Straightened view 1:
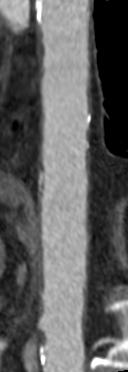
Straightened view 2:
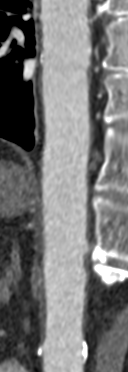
Straightened (curved planar) CT angiography reformats of the aorta in two planes at right angles.
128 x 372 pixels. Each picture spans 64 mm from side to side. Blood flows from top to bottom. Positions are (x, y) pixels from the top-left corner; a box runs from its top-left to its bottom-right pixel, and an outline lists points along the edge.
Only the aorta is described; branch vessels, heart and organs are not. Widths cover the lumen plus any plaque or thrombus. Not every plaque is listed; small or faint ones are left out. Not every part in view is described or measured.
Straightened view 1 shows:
Aorta from the descending thoracic part to the abdominal part: (33, 0)-(99, 371)
- finding: single lumen, without aneurysm or stenosis
- size: up to about 30 mm wide on this picture
- non-calcified wall material: outline (34, 21) (42, 32) (44, 47) (41, 87) (44, 118) (42, 130) (39, 129) (37, 105) (33, 99) (35, 96); outline (40, 135) (43, 136) (41, 154) (38, 153) (37, 146) (37, 138)
- calcified plaque: (39, 14); (42, 350); (43, 358); (88, 118)
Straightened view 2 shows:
Aorta from the descending thoracic part to the abdominal part: (33, 0)-(96, 371)
- finding: single lumen, without aneurysm or stenosis
- size: greatest width here about 30 mm
- non-calcified wall material: (38, 98); (91, 18)
- calcified plaque: (40, 351); (85, 352)
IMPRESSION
No aneurysm, dissection or stenosis here. Atherosclerosis, with calcified and non-calcified wall material.